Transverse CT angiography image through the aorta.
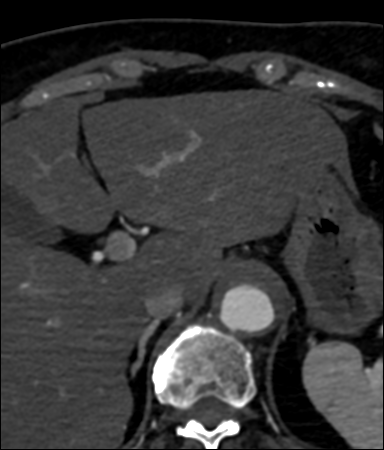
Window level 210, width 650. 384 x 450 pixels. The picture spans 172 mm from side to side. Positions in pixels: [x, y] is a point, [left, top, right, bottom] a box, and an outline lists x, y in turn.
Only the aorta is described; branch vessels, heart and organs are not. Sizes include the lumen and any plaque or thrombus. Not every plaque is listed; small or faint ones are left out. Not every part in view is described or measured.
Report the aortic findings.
[{"segment": "aorta", "location": "[213, 267, 284, 335]", "finding": "non-enhancing wall thickening beside the lumen", "size": "measuring 32 by 31 mm", "patent lumen": "[246, 308], 50% of the cross-section, near 300 HU", "wall thickening": "[255, 279], along the anterior wall"}]